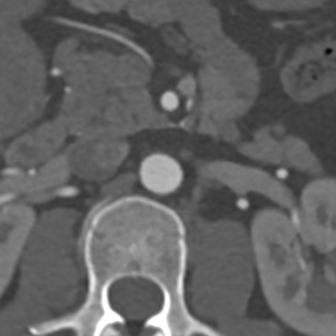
CT angiogram of the abdomen, axial slice.
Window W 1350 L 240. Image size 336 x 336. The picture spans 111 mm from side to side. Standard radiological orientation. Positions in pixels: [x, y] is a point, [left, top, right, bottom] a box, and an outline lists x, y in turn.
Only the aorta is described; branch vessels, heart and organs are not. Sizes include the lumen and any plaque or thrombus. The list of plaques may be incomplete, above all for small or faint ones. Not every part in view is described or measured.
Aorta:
Abdominal aorta outline [153, 156, 168, 158, 176, 164, 178, 183, 172, 189, 153, 189, 143, 181, 143, 164]: normal, about 12 mm across. Lumen: about 500 HU.
IMPRESSION
Normal aorta here.